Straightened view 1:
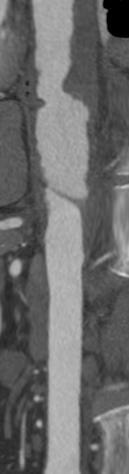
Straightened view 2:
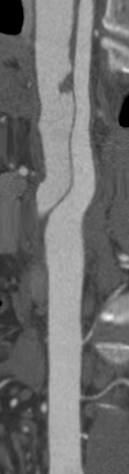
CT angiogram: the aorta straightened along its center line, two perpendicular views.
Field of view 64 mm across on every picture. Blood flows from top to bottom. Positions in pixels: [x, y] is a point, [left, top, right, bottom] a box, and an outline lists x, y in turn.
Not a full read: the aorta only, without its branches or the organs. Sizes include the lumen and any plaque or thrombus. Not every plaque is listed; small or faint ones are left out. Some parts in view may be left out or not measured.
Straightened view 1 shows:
Aorta from the descending thoracic part to the abdominal part: outline [33, 0, 94, 0, 97, 10, 97, 70, 80, 91, 82, 104, 87, 110, 87, 167, 83, 179, 87, 191, 78, 208, 81, 222, 49, 214, 47, 179, 37, 147, 37, 114, 46, 103, 38, 95, 41, 70, 36, 65]
- finding: part of a dissection that this cut does not show well
- size: greatest width here about 30 mm
- true lumen: [62, 209], near 380 HU
- false lumen: [62, 138], about 340 HU
- non-calcified plaque or thrombus: [87, 50]
Abdominal aorta: outline [49, 215, 81, 223, 83, 259, 80, 267, 79, 473, 45, 473, 49, 447, 48, 331, 50, 311, 45, 236]
- finding: not aneurysmal, dissected or narrowed
- size: up to about 18 mm wide on this picture
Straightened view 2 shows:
Aorta from the descending thoracic part to the abdominal part: outline [37, 0, 92, 0, 87, 131, 94, 192, 83, 215, 60, 218, 50, 222, 49, 226, 49, 216, 39, 213, 36, 195, 40, 183, 46, 179, 43, 135, 39, 128, 42, 103, 35, 48]
- finding: dissection
- size: greatest width here about 28 mm
- true lumen: [82, 191]
- false lumen: [52, 45], near 350 HU
- non-calcified plaque or thrombus: [68, 77]
Abdominal aorta: outline [73, 216, 82, 216, 80, 233, 83, 268, 78, 320, 83, 343, 80, 348, 78, 417, 81, 435, 79, 439, 80, 467, 83, 472, 49, 473, 49, 271, 46, 262, 45, 234, 50, 223]
- finding: no aneurysm, dissection or stenosis
- size: greatest width here about 18 mm
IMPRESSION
Dissection of the descending aorta and abdominal aorta.